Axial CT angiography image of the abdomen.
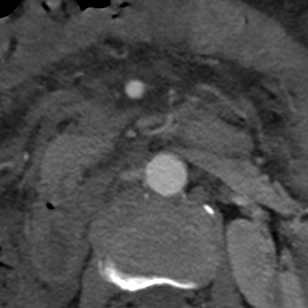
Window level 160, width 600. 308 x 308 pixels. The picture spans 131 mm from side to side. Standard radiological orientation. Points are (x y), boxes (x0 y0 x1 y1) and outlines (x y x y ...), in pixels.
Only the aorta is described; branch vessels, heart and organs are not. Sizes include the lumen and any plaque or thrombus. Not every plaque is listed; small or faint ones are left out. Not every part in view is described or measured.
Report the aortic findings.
Abdominal aorta (146 156 185 194): no aneurysm, dissection or stenosis, about 17 mm across. Contrast-filled lumen: about 240 HU.